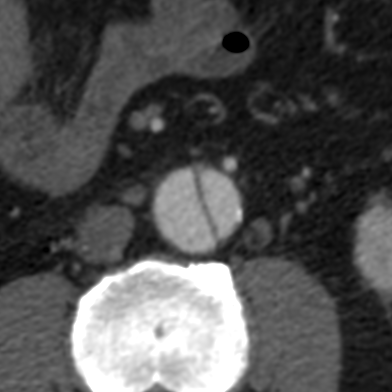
CT angiography of the abdomen, axial slice.
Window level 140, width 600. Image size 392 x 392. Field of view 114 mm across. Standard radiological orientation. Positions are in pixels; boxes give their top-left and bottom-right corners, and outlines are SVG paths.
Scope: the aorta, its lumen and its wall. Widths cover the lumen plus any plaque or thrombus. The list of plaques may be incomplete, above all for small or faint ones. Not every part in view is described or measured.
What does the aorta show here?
Abdominal aorta: x1=155 y1=169 x2=242 y2=251
- finding: dissection
- size: 25 x 24 mm
- true lumen: (x=220, y=197), along the left wall, about 220 HU
- false lumen: outline M181 169L191 170L198 200L212 225L215 240L207 251L181 249L162 232L155 218L158 188Z, on the right side, near 220 HU